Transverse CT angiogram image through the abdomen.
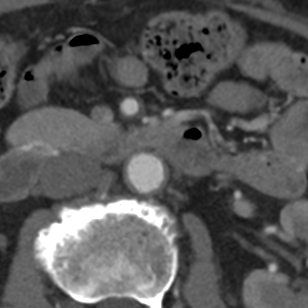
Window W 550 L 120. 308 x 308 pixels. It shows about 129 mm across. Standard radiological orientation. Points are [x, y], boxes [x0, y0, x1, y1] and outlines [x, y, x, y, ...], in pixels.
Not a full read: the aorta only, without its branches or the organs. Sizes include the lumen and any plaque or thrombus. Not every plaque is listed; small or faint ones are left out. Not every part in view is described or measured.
FINDINGS
Abdominal aorta [124, 153, 166, 194]: no aneurysm, dissection or stenosis, about 18 mm across. Contrast-filled lumen: outline [140, 153, 158, 158, 163, 168, 161, 183, 147, 193, 144, 189, 138, 190, 127, 176, 130, 160], about 220 HU.
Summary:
No aneurysm, dissection or stenosis here.